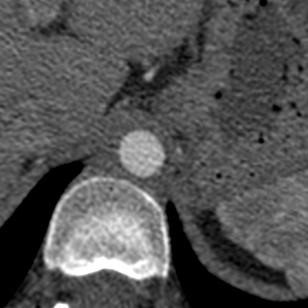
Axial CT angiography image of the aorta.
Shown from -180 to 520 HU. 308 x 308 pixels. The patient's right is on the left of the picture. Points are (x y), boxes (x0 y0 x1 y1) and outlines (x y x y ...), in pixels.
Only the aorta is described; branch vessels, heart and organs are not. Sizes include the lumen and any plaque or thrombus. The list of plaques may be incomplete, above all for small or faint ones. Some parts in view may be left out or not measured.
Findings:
Aorta (117 129 164 177): no aneurysm, dissection or stenosis.
Summary:
No aneurysm, dissection or stenosis here.